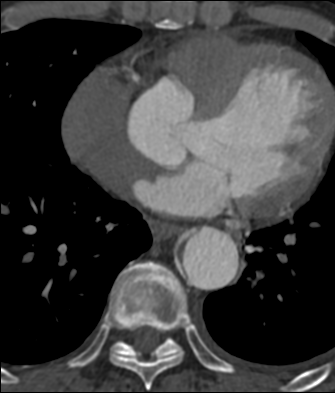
CT angiography of the chest, axial slice.
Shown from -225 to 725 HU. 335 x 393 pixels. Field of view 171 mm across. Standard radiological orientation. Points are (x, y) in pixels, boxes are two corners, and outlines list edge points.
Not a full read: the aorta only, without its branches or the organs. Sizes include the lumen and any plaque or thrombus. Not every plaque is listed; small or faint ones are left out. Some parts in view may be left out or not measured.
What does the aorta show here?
Descending aorta: outline (202, 227) (210, 227) (227, 233) (236, 245) (236, 273) (225, 285) (215, 289) (201, 289) (190, 285) (176, 265) (179, 238) (190, 229)
- finding: dissection
- size: measuring 34 by 32 mm
- true lumen: outline (193, 228) (195, 230) (192, 236) (178, 241) (186, 231), on the right anterior side
- false lumen: outline (202, 227) (210, 227) (227, 233) (236, 245) (236, 273) (225, 285) (215, 289) (201, 289) (190, 285) (187, 282) (190, 271) (184, 268) (186, 265) (183, 263) (183, 259) (187, 251) (186, 245) (194, 235) (193, 233), near 370 HU